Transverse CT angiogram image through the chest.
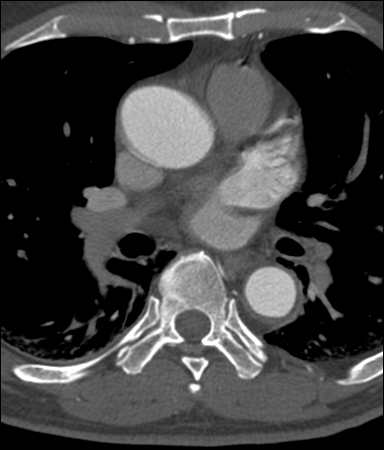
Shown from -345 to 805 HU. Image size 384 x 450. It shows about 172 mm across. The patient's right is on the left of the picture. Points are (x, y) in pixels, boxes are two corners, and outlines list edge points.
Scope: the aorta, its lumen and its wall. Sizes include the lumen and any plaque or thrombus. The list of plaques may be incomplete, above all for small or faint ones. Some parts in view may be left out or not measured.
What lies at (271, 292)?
Contrast-filled lumen of the descending thoracic aorta.
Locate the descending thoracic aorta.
(246, 267)-(294, 315).
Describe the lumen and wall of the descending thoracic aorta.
Contrast-filled lumen: near 490 HU.
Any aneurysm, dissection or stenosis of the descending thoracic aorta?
No aneurysm, dissection or stenosis.
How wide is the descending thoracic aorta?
About 22 mm across.